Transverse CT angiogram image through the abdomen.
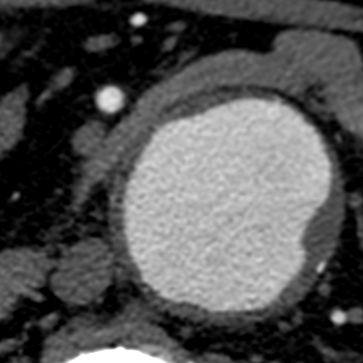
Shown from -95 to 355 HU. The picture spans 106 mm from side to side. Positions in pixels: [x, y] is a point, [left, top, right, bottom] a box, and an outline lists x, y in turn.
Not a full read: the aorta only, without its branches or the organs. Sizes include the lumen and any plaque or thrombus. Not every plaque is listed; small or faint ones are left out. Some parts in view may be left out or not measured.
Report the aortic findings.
[{"segment": "abdominal aorta", "location": "[111, 89, 340, 325]", "finding": "aneurysmal dilatation", "size": "diameter about 67 mm", "contrast-filled lumen": "outline [245, 99, 277, 101, 293, 110, 319, 136, 326, 154, 328, 190, 303, 224, 303, 261, 259, 307, 210, 309, 184, 300, 183, 293, 179, 300, 167, 298, 143, 279, 129, 251, 127, 184, 162, 126], about 220 HU", "non-calcified wall material": "[118, 242], on the right side; [320, 239], along the left posterior wall"}]